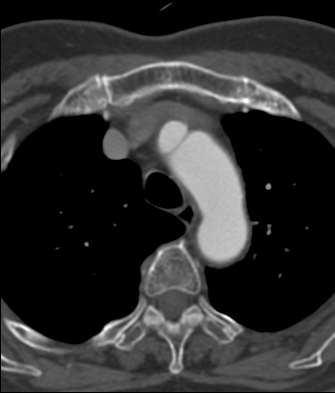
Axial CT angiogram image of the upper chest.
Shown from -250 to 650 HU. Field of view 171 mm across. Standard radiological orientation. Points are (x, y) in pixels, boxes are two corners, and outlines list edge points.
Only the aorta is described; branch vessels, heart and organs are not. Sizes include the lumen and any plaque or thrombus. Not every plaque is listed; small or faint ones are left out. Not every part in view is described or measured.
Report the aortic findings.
Aortic arch outline (182, 131) (202, 132) (207, 135) (227, 156) (239, 182) (241, 209) (245, 221) (245, 239) (239, 252) (225, 260) (214, 260) (202, 251) (199, 244) (199, 228) (203, 223) (203, 212) (195, 196) (178, 177) (169, 155) (165, 151) (165, 144): not aneurysmal, dissected or narrowed, seen along its length, about 26 mm in width. Contrast-filled lumen: about 410 HU.